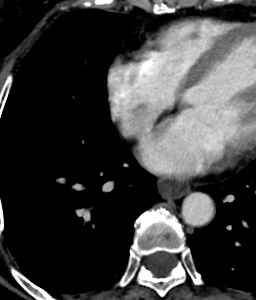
CT angiogram of the chest, axial slice.
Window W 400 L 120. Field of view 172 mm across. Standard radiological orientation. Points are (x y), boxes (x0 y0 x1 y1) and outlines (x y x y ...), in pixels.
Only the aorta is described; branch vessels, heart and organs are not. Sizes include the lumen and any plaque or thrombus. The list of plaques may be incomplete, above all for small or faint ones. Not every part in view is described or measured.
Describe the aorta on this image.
Descending aorta: (182 193 213 225)
- finding: single lumen, without aneurysm or stenosis
- size: measuring 23 by 21 mm
- patent lumen: about 210 HU